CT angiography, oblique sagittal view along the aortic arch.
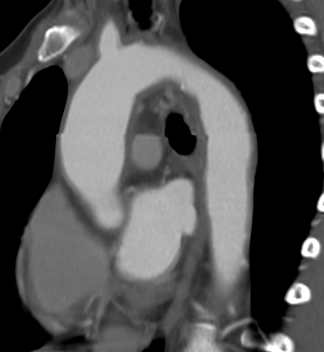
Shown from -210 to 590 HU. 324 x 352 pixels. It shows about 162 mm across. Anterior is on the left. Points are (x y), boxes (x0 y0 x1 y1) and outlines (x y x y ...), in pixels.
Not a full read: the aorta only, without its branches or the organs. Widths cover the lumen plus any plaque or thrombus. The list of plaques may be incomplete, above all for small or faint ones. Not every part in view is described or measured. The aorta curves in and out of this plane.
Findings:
Aorta from the ascending part to the descending thoracic part outline (112 39 121 46 167 49 219 81 243 110 249 136 243 262 227 283 216 270 206 200 208 135 198 97 176 79 161 78 135 94 114 193 81 190 66 173 61 134 75 88 99 60 99 44): not aneurysmal, dissected or narrowed, up to about 32 mm wide on this picture.
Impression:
No aneurysm, dissection or stenosis here.